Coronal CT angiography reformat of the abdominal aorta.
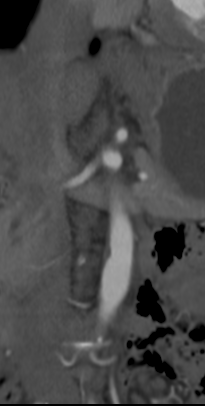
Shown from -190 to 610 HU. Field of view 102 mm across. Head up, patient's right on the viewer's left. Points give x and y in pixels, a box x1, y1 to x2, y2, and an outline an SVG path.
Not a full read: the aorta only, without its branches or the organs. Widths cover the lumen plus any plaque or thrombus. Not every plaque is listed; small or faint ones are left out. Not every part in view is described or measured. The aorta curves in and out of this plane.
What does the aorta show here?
Abdominal aorta outline M114 208H119L130 228L132 247L129 274L126 290L117 304L111 312H102V281L104 269L111 257L110 243Z: single lumen, without aneurysm or stenosis, greatest width here about 12 mm.